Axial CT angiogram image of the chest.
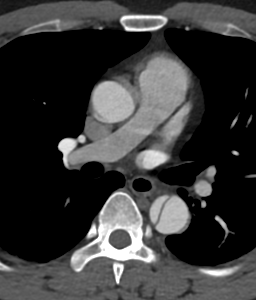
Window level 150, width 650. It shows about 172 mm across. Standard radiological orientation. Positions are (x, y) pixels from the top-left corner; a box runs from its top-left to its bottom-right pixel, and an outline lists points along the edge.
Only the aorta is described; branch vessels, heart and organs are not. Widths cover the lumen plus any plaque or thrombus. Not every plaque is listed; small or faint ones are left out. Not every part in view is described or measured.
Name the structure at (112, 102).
Patent lumen of the ascending aorta.
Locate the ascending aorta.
(93, 82)-(133, 122).
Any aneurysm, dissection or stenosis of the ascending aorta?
Not aneurysmal, dissected or narrowed.
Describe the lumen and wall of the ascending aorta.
Patent lumen: near 280 HU.
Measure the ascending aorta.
Measuring 29 by 27 mm.
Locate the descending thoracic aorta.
(150, 196)-(187, 232).
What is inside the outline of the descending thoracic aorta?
True lumen: outline (162, 196) (164, 196) (163, 202) (157, 218) (155, 222) (153, 222) (150, 216) (150, 209) (154, 202), on the right anterior side, near 300 HU. False lumen: outline (171, 197) (177, 197) (184, 203) (187, 210) (186, 222) (177, 231) (162, 232) (159, 231) (156, 226) (160, 220) (166, 202), on the left posterior side, near 300 HU.
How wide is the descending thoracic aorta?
About 25 mm across.
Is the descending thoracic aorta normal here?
Dissection, with two lumens.
The ascending aorta is spared here and on the rest of the scan: Stanford type B.